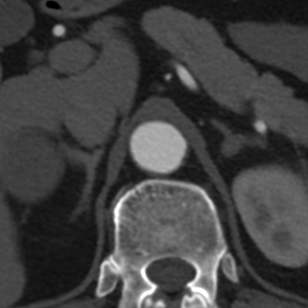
CT angiogram of the aorta, axial slice.
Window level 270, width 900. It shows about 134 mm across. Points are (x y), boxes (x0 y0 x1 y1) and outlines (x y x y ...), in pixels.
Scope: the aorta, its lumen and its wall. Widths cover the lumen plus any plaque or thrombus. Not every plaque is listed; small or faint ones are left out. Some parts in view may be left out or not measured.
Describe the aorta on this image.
[{"segment": "aorta", "location": "(131 122 185 172)", "finding": "single lumen, without aneurysm or stenosis", "size": "about 23 mm across"}]